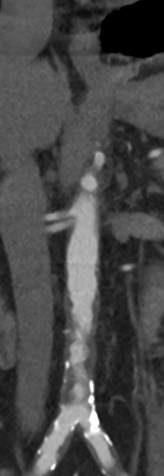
Coronal CT angiography reformat of the abdominal aorta.
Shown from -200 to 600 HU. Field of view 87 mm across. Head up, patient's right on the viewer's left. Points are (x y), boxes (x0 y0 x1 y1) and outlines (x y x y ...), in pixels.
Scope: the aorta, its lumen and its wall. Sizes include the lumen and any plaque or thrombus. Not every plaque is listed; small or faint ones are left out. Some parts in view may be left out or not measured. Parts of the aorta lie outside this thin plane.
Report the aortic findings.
Abdominal aorta: (56 195 100 419)
- finding: single lumen, without aneurysm or stenosis
- size: greatest width here about 17 mm
- contrast-filled lumen: (82 261), near 340 HU
- non-calcified wall material: (69 398); (90 354); (95 309)
- calcified plaque: (67 364); (91 399); (93 411)